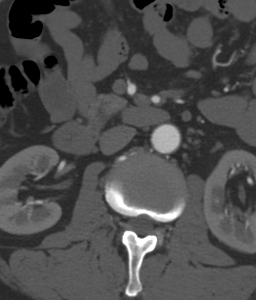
Transverse CT angiography image through the abdomen.
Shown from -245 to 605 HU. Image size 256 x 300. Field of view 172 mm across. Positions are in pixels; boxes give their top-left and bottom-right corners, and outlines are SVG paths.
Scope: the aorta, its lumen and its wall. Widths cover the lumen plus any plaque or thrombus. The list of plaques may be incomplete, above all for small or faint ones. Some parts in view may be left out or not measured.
FINDINGS
Abdominal aorta outline M162 125L173 126L179 134L178 144L174 149L168 152L159 151L152 142L153 133Z: no aneurysm, dissection or stenosis, about 19 mm across.
Impression:
No aneurysm, dissection or stenosis here.